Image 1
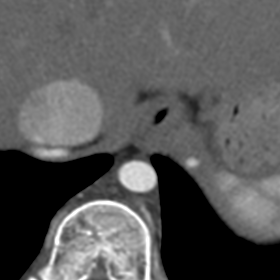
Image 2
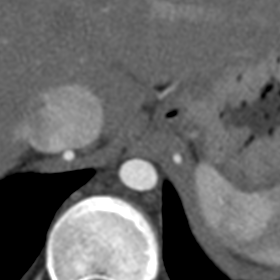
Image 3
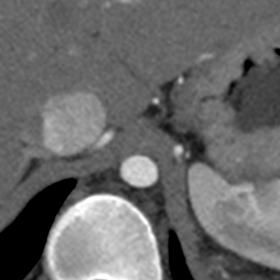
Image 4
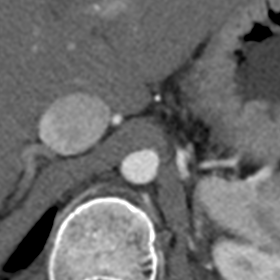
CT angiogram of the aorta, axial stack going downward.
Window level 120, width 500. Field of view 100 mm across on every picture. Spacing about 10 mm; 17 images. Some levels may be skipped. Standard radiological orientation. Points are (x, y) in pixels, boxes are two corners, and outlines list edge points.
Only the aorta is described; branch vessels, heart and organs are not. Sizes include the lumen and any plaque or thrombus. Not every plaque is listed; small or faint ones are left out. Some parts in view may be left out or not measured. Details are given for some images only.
Image 4. Aorta (122, 150)-(157, 181): single lumen, without aneurysm or stenosis, short axis about 11 mm (oblique cut).
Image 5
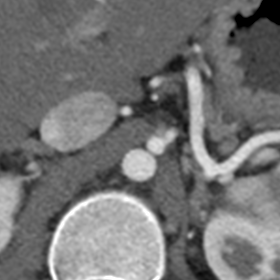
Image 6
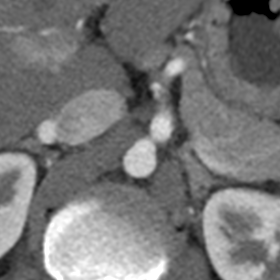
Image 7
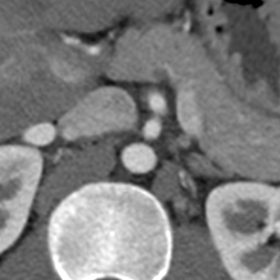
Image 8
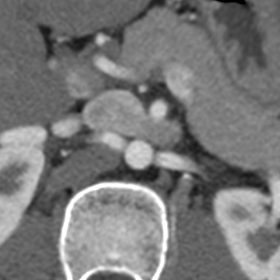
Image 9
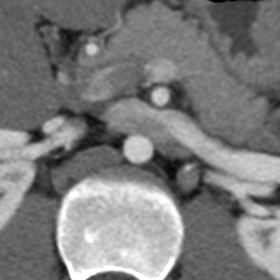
Image 9. Abdominal aorta (126, 137)-(149, 161): single lumen, without aneurysm or stenosis, measuring 10 by 9 mm.
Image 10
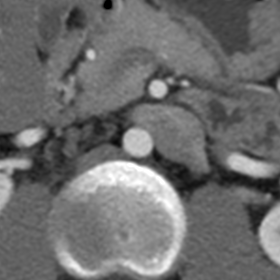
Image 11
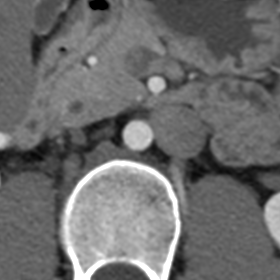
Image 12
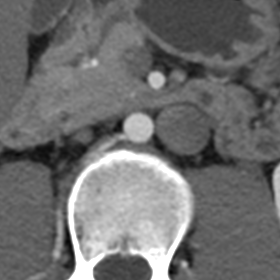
Image 12. Abdominal aorta (126, 115)-(151, 140): no aneurysm, dissection or stenosis, 10 x 9 mm.
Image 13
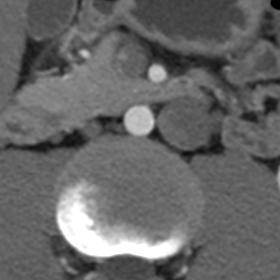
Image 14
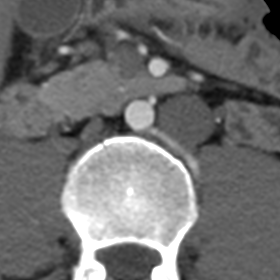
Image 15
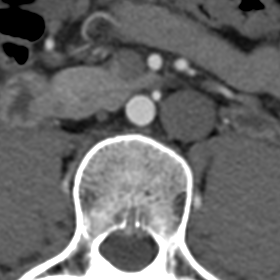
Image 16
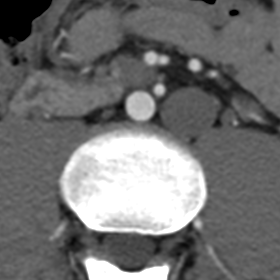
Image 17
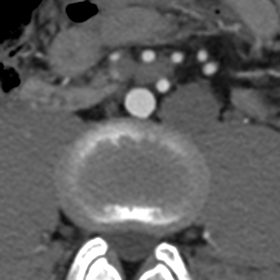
Image 17. Abdominal aorta (128, 90)-(153, 116): not aneurysmal, dissected or narrowed, diameter about 10 mm.
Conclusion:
No aneurysm, dissection or stenosis on these images.